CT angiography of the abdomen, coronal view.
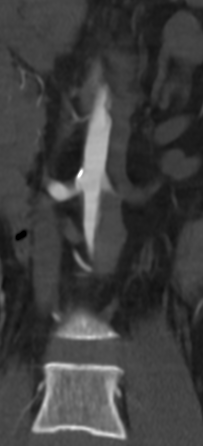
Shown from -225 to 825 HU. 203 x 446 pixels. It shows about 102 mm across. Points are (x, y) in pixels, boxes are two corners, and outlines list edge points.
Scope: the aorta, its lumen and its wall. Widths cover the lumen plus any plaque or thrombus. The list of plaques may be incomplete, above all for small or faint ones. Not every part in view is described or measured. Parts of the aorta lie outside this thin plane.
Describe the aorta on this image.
Aorta from the diaphragm to the abdominal part: (81, 78)-(137, 267)
- finding: part of a dissection that this cut does not show well
- size: cut off-center by this plane
- true lumen: outline (104, 88) (106, 89) (105, 107) (110, 118) (110, 127) (105, 162) (97, 164) (98, 207) (93, 224) (93, 247) (90, 249) (83, 225) (85, 218) (83, 162) (90, 116) (99, 93)
- false lumen: outline (126, 82) (130, 84) (128, 87) (134, 102) (133, 111) (128, 116) (130, 129) (123, 156) (125, 181) (119, 200) (120, 225) (126, 233) (120, 250) (113, 256) (113, 265) (97, 267) (91, 256) (99, 207) (98, 165) (106, 163) (111, 127) (106, 107) (107, 89) (110, 84), about 60 HU